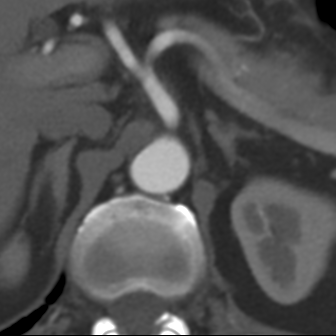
Axial CT angiography image of the aorta.
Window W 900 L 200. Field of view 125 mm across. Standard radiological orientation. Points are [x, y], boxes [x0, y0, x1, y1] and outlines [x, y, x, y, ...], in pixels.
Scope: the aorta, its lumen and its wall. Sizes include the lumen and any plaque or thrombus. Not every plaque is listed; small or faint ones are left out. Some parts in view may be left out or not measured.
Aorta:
Aorta [130, 138, 188, 193]: no aneurysm, dissection or stenosis, measuring 23 by 20 mm.
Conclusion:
No aneurysm, dissection or stenosis here.